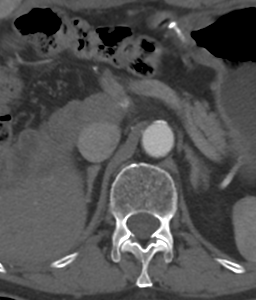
CT angiography of the abdomen, axial slice.
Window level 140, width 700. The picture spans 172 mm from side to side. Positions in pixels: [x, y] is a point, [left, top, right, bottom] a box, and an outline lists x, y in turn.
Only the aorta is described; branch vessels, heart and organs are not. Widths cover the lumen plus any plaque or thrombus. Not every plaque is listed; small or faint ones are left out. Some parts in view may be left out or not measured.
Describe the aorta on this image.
Abdominal aorta: outline [156, 121, 162, 121, 172, 135, 171, 145, 163, 154, 150, 153, 143, 142, 144, 132]
- finding: not aneurysmal, dissected or narrowed
- size: 23 x 20 mm
- lumen: near 260 HU